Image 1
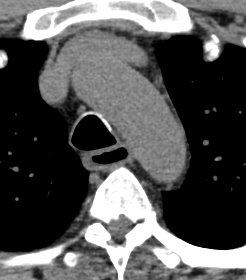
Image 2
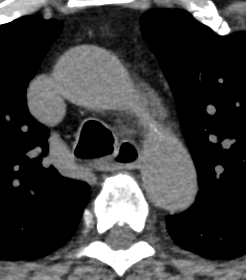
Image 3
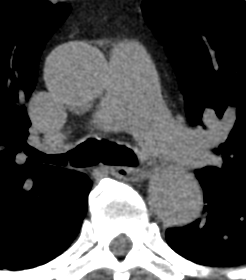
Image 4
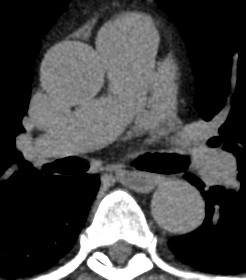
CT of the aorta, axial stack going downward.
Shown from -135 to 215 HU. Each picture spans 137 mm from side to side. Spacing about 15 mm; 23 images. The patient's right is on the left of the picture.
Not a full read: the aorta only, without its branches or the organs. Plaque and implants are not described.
Images 1-4 pass through the ascending aorta, aortic arch and descending thoracic aorta.
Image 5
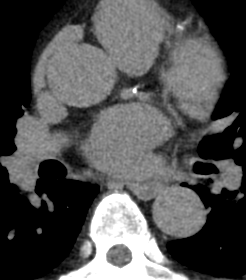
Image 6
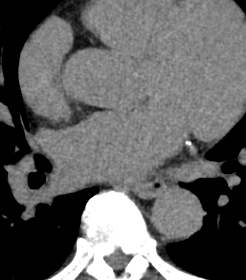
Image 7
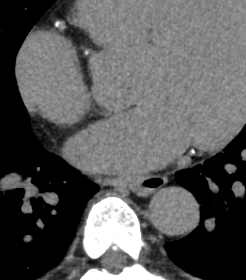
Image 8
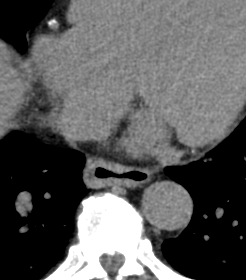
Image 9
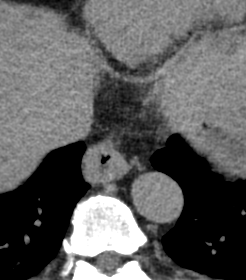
Images 5-9 pass through the ascending aorta and descending thoracic aorta.
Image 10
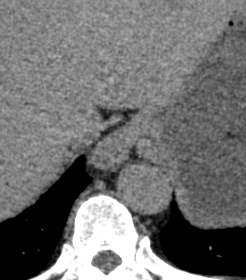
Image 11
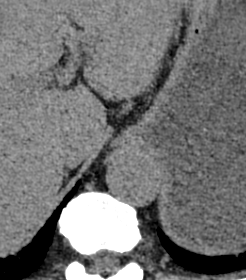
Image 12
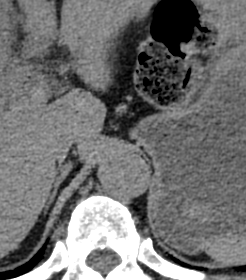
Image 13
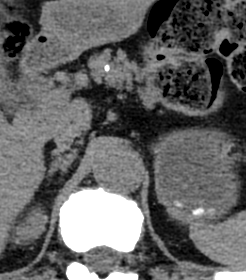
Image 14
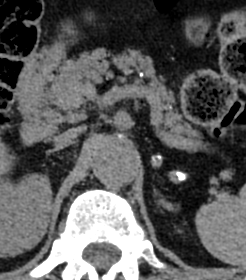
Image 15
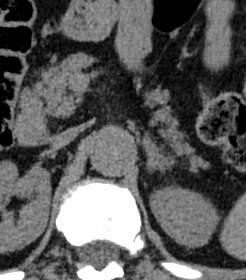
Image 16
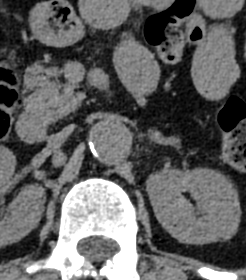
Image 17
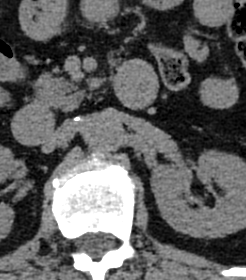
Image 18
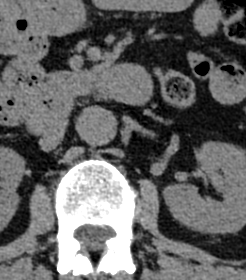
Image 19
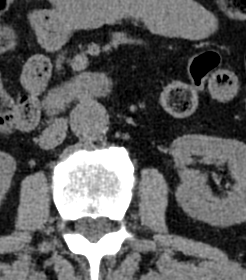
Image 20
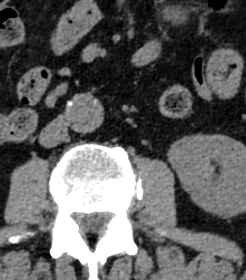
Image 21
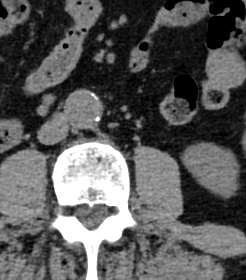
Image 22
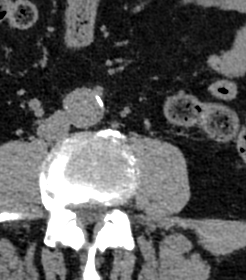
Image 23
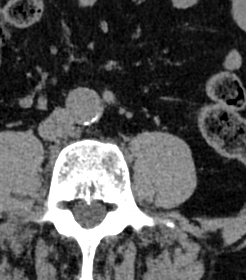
Images 21-23 pass through the abdominal aorta.
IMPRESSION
No intravenous contrast. Attenuation in the aorta is near 50 HU. No aortic aneurysm.